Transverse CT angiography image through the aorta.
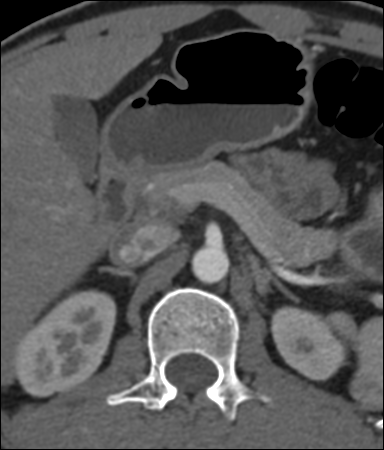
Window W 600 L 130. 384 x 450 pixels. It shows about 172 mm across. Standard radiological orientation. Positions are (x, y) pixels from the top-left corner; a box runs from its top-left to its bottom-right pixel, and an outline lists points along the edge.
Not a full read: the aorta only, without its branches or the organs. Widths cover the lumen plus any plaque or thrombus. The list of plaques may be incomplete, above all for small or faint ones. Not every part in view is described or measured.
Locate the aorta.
(194, 240)-(227, 281).
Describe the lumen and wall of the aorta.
Lumen: near 250 HU.
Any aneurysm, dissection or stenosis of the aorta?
Normal.
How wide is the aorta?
Short axis about 15 mm (oblique cut).